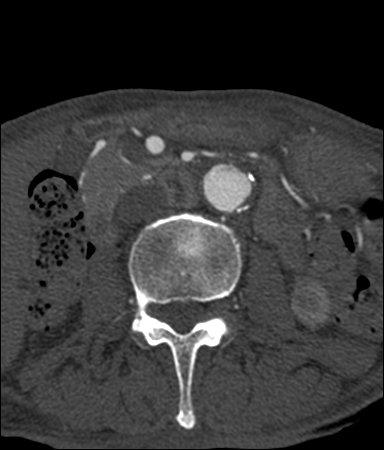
CT angiogram of the abdomen, axial slice.
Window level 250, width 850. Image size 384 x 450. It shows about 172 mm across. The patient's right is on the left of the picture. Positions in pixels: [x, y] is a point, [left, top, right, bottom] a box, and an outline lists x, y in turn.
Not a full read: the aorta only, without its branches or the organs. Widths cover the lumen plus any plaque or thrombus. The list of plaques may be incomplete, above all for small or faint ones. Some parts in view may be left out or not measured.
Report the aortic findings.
Abdominal aorta [204, 162, 255, 213]: no aneurysm, dissection or stenosis, 24 x 23 mm. Patent lumen: about 420 HU. Non-calcified wall material: [240, 167], on the left anterior side, near 60 HU. Calcified plaque: [251, 177], along the left anterior wall.